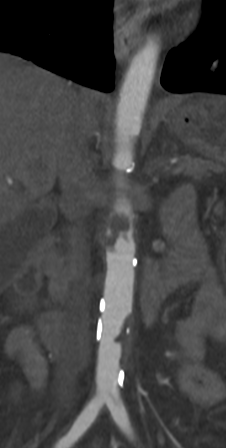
CT angiography of the abdomen, coronal view.
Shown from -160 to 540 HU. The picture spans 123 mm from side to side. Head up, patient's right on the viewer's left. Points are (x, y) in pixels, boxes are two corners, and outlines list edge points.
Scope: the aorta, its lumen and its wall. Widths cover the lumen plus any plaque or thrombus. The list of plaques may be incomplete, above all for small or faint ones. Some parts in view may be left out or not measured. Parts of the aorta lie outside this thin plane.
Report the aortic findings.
Aorta from the diaphragm to the abdominal part outline (154, 36) (166, 39) (162, 42) (161, 53) (164, 55) (159, 57) (160, 67) (156, 81) (152, 81) (150, 84) (142, 114) (141, 127) (133, 140) (132, 168) (128, 173) (122, 173) (113, 164) (116, 153) (116, 108) (126, 69) (141, 49) (141, 41): not aneurysmal, dissected or narrowed, only partly in this plane. Non-calcified plaque or thrombus: (143, 43); (158, 65); (159, 41). Calcified plaque: (128, 170).
Abdominal aorta (86, 200)-(137, 407): not aneurysmal, dissected or narrowed, greatest width here about 19 mm. Patent lumen: outline (129, 228) (132, 229) (135, 246) (131, 311) (114, 338) (121, 347) (117, 387) (122, 406) (107, 407) (104, 403) (101, 407) (88, 407) (97, 389) (97, 358) (104, 328) (101, 313) (106, 309) (106, 251) (113, 248) (120, 233) (127, 232). Non-calcified plaque or thrombus: (103, 271); outline (109, 211) (122, 213) (130, 222) (135, 218) (137, 228) (134, 230) (131, 223) (127, 231) (119, 232) (113, 246) (106, 248) (105, 236) (111, 232) (110, 229) (106, 228) (106, 214); outline (130, 314) (132, 315) (130, 319) (132, 326) (125, 330) (130, 340) (130, 352) (125, 361) (125, 367) (121, 368) (122, 347) (115, 338) (120, 333) (125, 318). Calcified plaque: (99, 329); (102, 306); (121, 376).